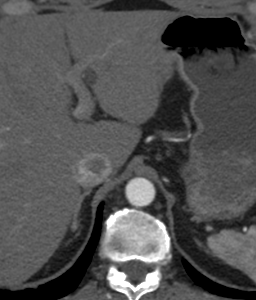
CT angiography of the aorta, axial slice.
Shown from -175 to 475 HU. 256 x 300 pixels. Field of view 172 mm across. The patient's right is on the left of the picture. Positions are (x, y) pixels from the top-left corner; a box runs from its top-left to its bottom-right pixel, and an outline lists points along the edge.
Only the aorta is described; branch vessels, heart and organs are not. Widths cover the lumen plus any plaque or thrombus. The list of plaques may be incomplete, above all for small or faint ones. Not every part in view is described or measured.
Aorta:
Aorta outline (136, 178) (147, 180) (153, 187) (153, 197) (147, 204) (135, 205) (127, 196) (126, 187) (131, 180): not aneurysmal, dissected or narrowed, 19 x 19 mm. Patent lumen: near 320 HU.
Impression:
No aneurysm, dissection or stenosis here.